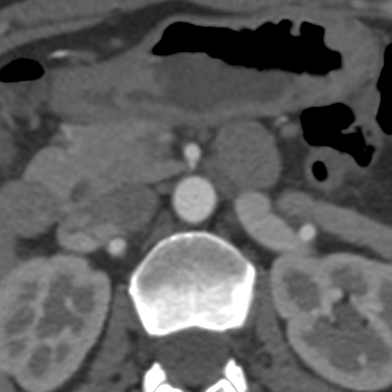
Axial CT angiography image of the abdomen.
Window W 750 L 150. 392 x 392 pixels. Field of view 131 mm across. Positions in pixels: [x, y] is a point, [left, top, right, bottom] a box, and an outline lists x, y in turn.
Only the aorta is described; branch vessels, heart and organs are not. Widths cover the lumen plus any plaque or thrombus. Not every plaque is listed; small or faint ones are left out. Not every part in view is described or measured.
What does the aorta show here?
Abdominal aorta outline [189, 178, 204, 180, 214, 192, 212, 208, 197, 221, 185, 219, 174, 204, 176, 189]: normal, about 14 mm across. Patent lumen: about 300 HU.